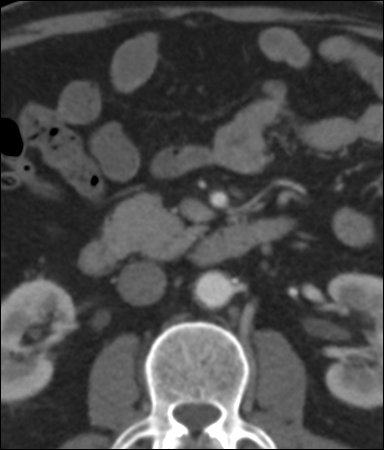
Axial CT angiogram image of the abdomen.
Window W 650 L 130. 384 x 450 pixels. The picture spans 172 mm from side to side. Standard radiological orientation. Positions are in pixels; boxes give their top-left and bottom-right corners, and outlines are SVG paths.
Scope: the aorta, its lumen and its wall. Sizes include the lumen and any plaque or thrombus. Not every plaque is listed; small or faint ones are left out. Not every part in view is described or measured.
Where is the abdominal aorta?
x1=192 y1=273 x2=233 y2=306.
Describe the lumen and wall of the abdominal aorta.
Lumen: about 250 HU.
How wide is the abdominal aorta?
Short axis about 15 mm (oblique cut).
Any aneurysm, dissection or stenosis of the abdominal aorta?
No aneurysm, dissection or stenosis.